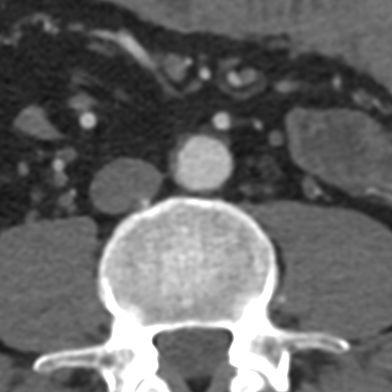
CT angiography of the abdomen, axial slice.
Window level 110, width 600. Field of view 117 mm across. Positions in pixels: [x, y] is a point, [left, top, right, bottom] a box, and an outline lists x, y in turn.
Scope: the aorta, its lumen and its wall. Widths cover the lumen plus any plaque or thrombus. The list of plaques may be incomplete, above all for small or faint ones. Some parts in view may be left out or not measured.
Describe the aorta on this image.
Abdominal aorta [170, 137, 230, 188]: single lumen, without aneurysm or stenosis, 18 x 16 mm. Non-calcified plaque or thrombus: [174, 163], on the right side.